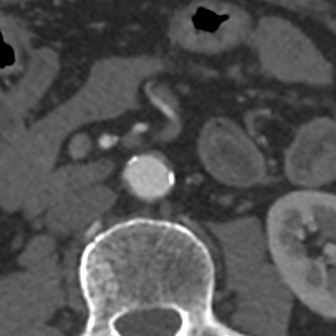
CT angiography of the abdomen, axial slice.
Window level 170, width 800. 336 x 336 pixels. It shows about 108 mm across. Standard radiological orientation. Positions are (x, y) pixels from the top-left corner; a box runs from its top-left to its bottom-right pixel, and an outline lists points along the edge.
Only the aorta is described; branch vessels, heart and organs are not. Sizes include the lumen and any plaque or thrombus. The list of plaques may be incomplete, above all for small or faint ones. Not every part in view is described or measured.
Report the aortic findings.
Abdominal aorta: outline (134, 155) (153, 158) (166, 168) (170, 185) (161, 194) (144, 196) (131, 185) (127, 169)
- finding: not aneurysmal, dissected or narrowed
- size: short axis about 12 mm (oblique cut)
- contrast-filled lumen: near 310 HU
- wall calcification: (134, 159), along the right anterior wall